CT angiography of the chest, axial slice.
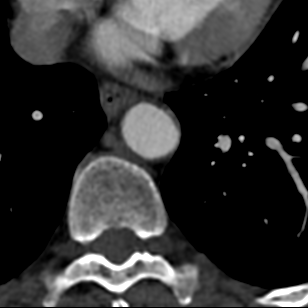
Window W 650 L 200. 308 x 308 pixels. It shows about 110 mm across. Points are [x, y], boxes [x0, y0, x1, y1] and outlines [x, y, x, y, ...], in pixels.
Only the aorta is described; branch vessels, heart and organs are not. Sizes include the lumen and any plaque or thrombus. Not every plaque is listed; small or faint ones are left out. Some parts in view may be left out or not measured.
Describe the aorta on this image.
Descending thoracic aorta: [123, 105, 175, 155]
- finding: no aneurysm, dissection or stenosis
- size: 20 x 17 mm